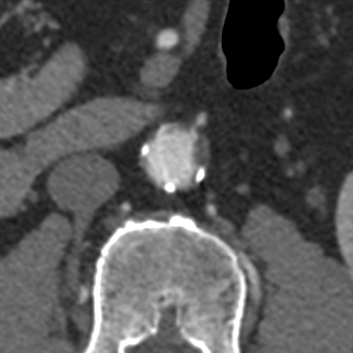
CT angiography of the abdomen, axial slice.
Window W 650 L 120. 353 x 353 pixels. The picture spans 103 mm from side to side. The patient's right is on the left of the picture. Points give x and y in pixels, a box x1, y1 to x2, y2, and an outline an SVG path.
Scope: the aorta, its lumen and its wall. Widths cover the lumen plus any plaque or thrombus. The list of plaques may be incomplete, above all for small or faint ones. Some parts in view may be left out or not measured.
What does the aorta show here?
Abdominal aorta outline M161 125L189 127L208 144V167L198 184L164 191L147 172L140 148Z: single lumen, without aneurysm or stenosis, measuring 20 by 19 mm. Patent lumen: outline M170 129L192 134V158L197 171L185 186H159L147 172L145 155L149 142L156 132Z, near 270 HU. Non-calcified plaque or thrombus: outline M199 138L208 144L206 166H199L193 158L194 143Z, on the left side, near 20 HU. Calcified plaque: (x=145, y=150), along the right wall; (x=169, y=187), on the posterior side; (x=200, y=175), along the left posterior wall.